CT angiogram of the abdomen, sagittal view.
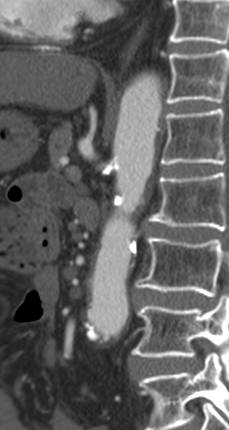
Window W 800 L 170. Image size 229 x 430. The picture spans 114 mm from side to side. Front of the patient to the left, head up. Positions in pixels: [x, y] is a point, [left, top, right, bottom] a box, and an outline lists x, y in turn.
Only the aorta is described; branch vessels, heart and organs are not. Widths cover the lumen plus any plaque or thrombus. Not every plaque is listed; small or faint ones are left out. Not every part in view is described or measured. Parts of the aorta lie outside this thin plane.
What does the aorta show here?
Aorta from the diaphragm to the abdominal part outline [143, 75, 166, 85, 165, 128, 150, 200, 137, 217, 141, 222, 132, 225, 138, 250, 126, 281, 129, 323, 119, 340, 98, 346, 84, 340, 83, 317, 92, 251, 100, 250, 100, 231, 113, 212, 114, 182, 104, 165, 111, 160, 108, 141, 122, 97]: single lumen, without aneurysm or stenosis, greatest width here about 25 mm. Patent lumen: [137, 128], about 320 HU. Non-calcified wall material: [89, 288]; outline [151, 171, 155, 174, 150, 187, 150, 200, 138, 215, 137, 224, 131, 224, 128, 216, 139, 203, 143, 202, 141, 195]; outline [163, 104, 166, 105, 166, 110, 163, 112, 165, 127, 162, 129, 161, 150, 158, 153, 157, 164, 153, 167, 154, 137, 159, 130, 158, 119, 163, 111]. Calcified plaque: [91, 333]; [107, 170]; [117, 200]; [132, 247].